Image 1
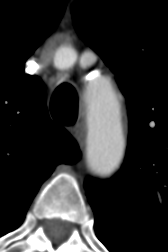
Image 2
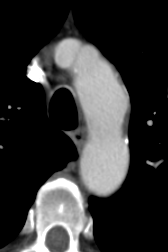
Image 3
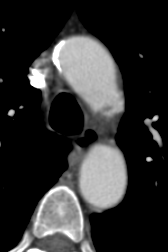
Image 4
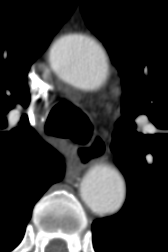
Consecutive axial CT angiogram images running from head to feet.
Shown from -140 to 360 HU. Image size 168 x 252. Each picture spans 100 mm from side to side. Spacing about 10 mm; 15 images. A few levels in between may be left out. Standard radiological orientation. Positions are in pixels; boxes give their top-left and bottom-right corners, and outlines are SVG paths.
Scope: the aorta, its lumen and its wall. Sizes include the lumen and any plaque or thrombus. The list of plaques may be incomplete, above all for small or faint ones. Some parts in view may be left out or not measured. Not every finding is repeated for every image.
Image 4. Ascending aorta x1=50 y1=34 x2=107 y2=90: not aneurysmal, dissected or narrowed, about 34 mm across. Descending thoracic aorta x1=80 y1=165 x2=124 y2=213: not aneurysmal, dissected or narrowed, diameter about 28 mm.
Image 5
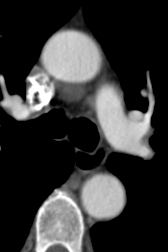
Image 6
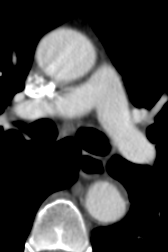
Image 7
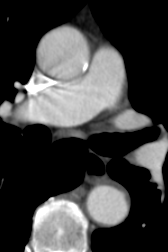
Image 6. Ascending aorta x1=39 y1=29 x2=95 y2=83: not aneurysmal, dissected or narrowed, measuring 34 by 32 mm. Descending thoracic aorta x1=86 y1=180 x2=128 y2=223: no aneurysm, dissection or stenosis, 27 x 26 mm. Patent lumen: (x=104, y=203). Non-calcified plaque or thrombus: (x=122, y=192), on the left anterior side.
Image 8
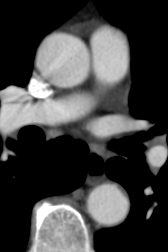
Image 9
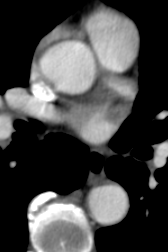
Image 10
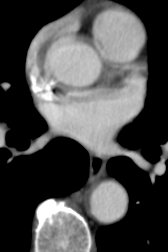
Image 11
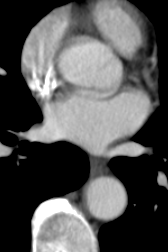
Image 8. Proximal ascending aorta x1=37 y1=33 x2=90 y2=86: single lumen, without aneurysm or stenosis, measuring 33 by 31 mm. Descending thoracic aorta x1=86 y1=180 x2=128 y2=223: no aneurysm, dissection or stenosis, measuring 27 by 26 mm. Non-calcified plaque or thrombus: (x=111, y=182), on the anterior side.
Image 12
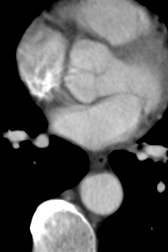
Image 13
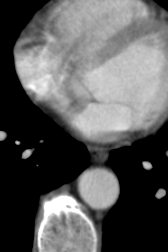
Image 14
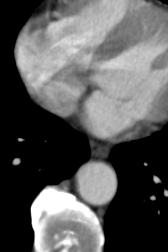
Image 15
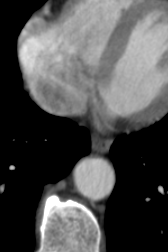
Image 14. Descending thoracic aorta x1=79 y1=163 x2=115 y2=203: not aneurysmal, dissected or narrowed, about 24 mm across.
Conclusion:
No aneurysm, dissection or stenosis on these images. Atherosclerosis, with calcified plaque and non-calcified plaque or thrombus.